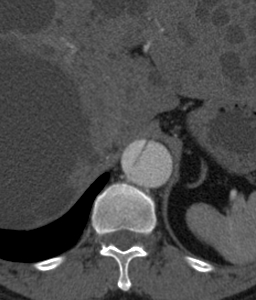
Axial CT angiogram image of the aorta.
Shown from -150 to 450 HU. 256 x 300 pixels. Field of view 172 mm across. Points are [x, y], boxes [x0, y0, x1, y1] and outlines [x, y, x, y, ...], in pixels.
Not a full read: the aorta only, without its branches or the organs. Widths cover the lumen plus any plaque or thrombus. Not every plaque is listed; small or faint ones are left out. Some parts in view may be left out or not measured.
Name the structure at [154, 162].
False lumen of the aorta.
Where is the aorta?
[122, 140, 171, 186].
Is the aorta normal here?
Dissection.
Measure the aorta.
Diameter about 32 mm.
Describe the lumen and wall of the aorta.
True lumen: outline [140, 140, 145, 141, 132, 164, 133, 167, 128, 176, 122, 166, 123, 154, 132, 143], on the right anterior side. False lumen: outline [149, 142, 161, 145, 166, 150, 171, 161, 168, 163, 171, 165, 169, 167, 170, 171, 168, 176, 163, 182, 155, 186, 150, 186, 148, 184, 144, 185, 143, 182, 139, 184, 129, 178, 132, 175, 131, 172, 136, 163, 140, 162, 139, 158, 142, 152, 147, 148], along the left posterior wall, near 200 HU.